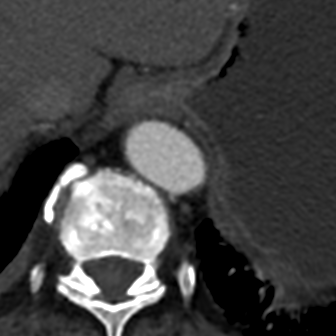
Transverse CT angiography image through the chest.
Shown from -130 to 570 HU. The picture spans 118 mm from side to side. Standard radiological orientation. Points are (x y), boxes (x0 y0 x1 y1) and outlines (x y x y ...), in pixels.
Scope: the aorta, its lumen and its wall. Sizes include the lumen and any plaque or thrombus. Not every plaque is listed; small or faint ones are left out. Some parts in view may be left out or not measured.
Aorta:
Descending aorta outline (142 122 164 122 192 141 206 166 206 175 198 185 182 193 169 193 146 180 132 166 125 153 125 143 129 131): single lumen, without aneurysm or stenosis, short axis about 21 mm (oblique cut).
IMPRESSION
No aneurysm, dissection or stenosis here.